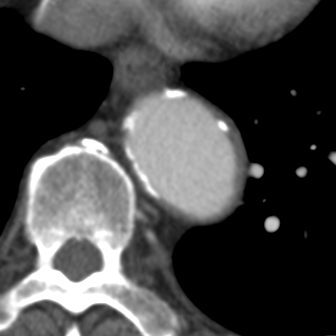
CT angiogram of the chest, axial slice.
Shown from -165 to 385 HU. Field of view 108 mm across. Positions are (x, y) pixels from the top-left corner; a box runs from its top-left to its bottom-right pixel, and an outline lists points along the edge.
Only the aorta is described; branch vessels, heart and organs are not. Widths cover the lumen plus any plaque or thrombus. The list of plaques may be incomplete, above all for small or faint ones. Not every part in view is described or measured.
Findings:
Descending thoracic aorta (125, 90)-(235, 216): wider than usual, about 32 mm wide, cut at a slant. Contrast-filled lumen: about 220 HU. Calcified plaque: (129, 153), along the right wall; (130, 120), along the right anterior wall; (144, 178), on the right posterior side; (172, 94), along the anterior wall; (222, 125), on the left anterior side.
Impression:
Mild dilatation of the descending thoracic aorta. Atherosclerosis, with calcified plaque.